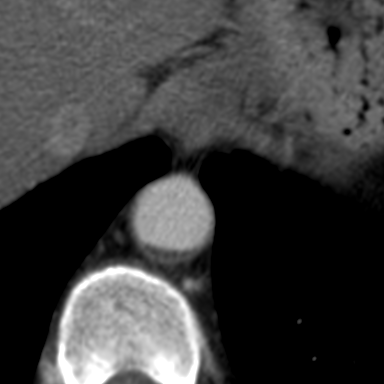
Axial CT angiography image of the aorta.
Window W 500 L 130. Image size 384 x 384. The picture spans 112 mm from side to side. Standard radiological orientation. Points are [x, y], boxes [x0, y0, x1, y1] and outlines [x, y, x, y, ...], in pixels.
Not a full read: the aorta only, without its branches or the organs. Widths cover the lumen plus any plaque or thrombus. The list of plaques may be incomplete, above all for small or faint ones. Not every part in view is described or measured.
FINDINGS
Aorta [128, 179, 212, 263]: single lumen, without aneurysm or stenosis, diameter about 25 mm. Patent lumen: outline [168, 179, 187, 179, 203, 197, 210, 216, 206, 234, 184, 249, 145, 242, 135, 225, 144, 193], about 200 HU. Non-calcified wall material: outline [135, 198, 139, 199, 139, 207, 134, 225, 145, 243, 184, 250, 206, 237, 208, 244, 196, 256, 177, 263, 147, 258, 135, 246, 128, 230, 128, 212], on the right posterior side, about 30 HU.
IMPRESSION
No aneurysm, dissection or stenosis here. Atherosclerosis, with non-calcified plaque or thrombus.